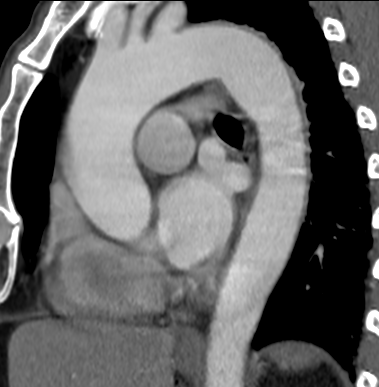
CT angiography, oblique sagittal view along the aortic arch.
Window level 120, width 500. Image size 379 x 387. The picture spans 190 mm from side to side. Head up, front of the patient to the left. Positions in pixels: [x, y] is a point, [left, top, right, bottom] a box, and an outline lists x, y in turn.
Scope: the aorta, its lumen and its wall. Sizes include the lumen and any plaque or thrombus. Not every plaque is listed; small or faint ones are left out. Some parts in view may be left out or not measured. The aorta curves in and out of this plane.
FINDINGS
Aorta from the ascending part to the diaphragm outline [179, 18, 179, 30, 230, 25, 277, 48, 300, 115, 303, 204, 287, 256, 245, 343, 241, 386, 207, 386, 207, 351, 223, 273, 261, 179, 257, 123, 214, 76, 161, 99, 140, 120, 132, 155, 144, 184, 119, 184, 76, 199, 60, 162, 71, 105, 98, 45, 138, 32, 147, 38]: wider than usual in the descending part. Non-calcified wall material: outline [64, 135, 67, 136, 69, 148, 67, 150, 69, 158, 67, 175, 64, 165, 60, 162, 62, 147, 60, 142], near 100 HU.
Impression:
Mild dilatation of the descending thoracic aorta. Atherosclerosis, with non-calcified plaque or thrombus.